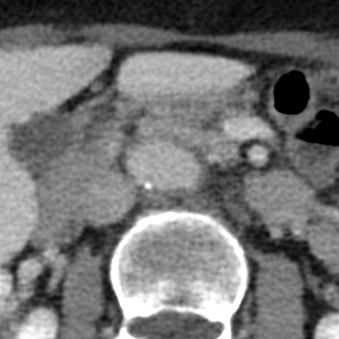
Axial CT image of the abdomen.
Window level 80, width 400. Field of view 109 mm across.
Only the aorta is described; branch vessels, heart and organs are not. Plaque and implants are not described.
Aortic parts shown: abdominal aorta.
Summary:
This is a venous-phase CT. Attenuation in the aorta is near 150 HU. No significant aortic disease.